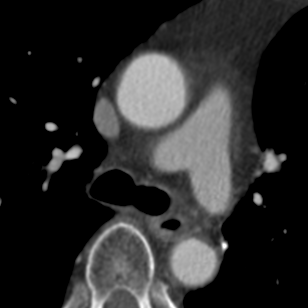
CT angiogram of the chest, axial slice.
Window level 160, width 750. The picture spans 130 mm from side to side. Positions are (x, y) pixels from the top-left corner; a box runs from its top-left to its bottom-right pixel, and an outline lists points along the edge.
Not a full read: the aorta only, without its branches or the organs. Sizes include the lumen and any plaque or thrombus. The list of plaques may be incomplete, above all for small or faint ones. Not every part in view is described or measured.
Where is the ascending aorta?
(118, 54)-(186, 127).
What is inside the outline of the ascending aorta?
Lumen: near 320 HU.
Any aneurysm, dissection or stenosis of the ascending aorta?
No aneurysm, dissection or stenosis.
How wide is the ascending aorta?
About 31 mm across.
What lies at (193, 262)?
Lumen of the descending thoracic aorta.
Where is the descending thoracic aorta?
(172, 239)-(216, 285).
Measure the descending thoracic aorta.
About 20 mm across.
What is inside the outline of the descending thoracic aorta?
Lumen: about 290 HU.
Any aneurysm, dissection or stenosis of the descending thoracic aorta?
Not aneurysmal, dissected or narrowed.